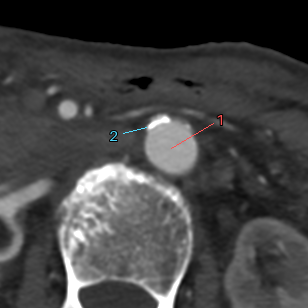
Axial CT angiography image of the abdomen.
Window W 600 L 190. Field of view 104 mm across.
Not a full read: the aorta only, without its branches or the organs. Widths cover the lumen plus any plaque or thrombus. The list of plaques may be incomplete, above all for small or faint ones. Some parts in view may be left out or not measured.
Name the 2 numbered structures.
1. Patent lumen of the abdominal aorta.
2. Wall calcification in the abdominal aorta.
No aneurysm, dissection or stenosis here. Atherosclerosis, with aortic wall calcification.